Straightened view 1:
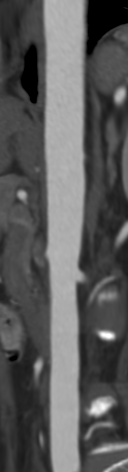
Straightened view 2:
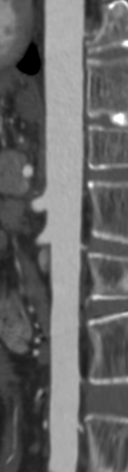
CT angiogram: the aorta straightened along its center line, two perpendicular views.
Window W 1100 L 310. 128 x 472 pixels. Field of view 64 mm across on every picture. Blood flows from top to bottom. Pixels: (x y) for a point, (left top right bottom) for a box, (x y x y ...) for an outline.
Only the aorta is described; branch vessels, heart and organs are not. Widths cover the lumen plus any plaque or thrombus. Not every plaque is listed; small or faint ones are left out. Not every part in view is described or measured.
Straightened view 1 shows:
Aorta from the descending thoracic part to the abdominal part (43 0 84 471): normal, greatest width here about 20 mm.
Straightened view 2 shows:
Aorta from the descending thoracic part to the abdominal part (35 0 84 471): unremarkable, greatest width here about 19 mm.
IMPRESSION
Normal aorta here.